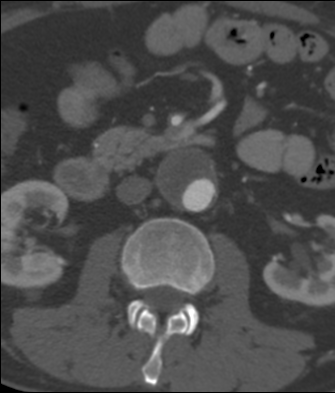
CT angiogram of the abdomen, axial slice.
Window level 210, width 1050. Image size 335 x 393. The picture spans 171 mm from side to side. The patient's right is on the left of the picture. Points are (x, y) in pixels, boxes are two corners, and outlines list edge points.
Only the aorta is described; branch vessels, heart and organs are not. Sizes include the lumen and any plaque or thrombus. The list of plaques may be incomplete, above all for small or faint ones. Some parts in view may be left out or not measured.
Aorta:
Abdominal aorta (157, 148)-(215, 210): dissection, measuring 33 by 30 mm. True lumen: outline (200, 179) (207, 179) (213, 184) (213, 194) (203, 209) (188, 209) (182, 201) (183, 194) (194, 181), on the left posterior side, near 370 HU. False lumen: (180, 169), on the right anterior side, about 10 HU.
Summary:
Dissection of the abdominal aorta.